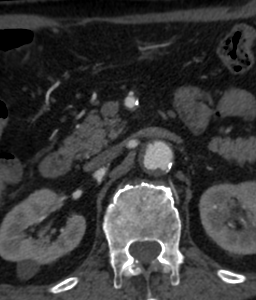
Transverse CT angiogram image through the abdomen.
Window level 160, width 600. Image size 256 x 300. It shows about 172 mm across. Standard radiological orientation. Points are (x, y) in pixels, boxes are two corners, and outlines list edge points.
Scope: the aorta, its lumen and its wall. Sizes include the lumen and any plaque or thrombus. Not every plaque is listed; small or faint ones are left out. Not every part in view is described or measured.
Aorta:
Abdominal aorta (138, 141)-(174, 176): not aneurysmal, dissected or narrowed, about 24 mm across. Lumen: outline (155, 142) (164, 143) (171, 152) (170, 162) (166, 169) (160, 167) (147, 168) (144, 164) (144, 156) (148, 145) (153, 145), near 250 HU. Non-calcified wall material: (155, 172), on the right posterior side, about 40 HU. Wall calcification: (169, 165), on the left posterior side.
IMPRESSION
No aneurysm, dissection or stenosis here. Calcified plaque and non-calcified plaque or thrombus.